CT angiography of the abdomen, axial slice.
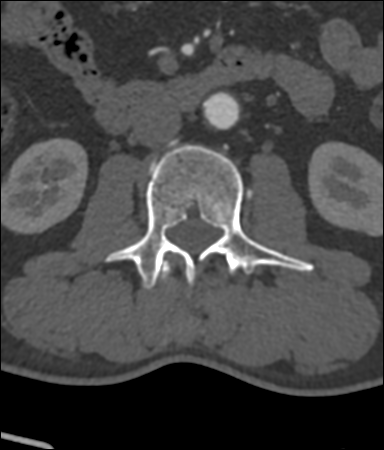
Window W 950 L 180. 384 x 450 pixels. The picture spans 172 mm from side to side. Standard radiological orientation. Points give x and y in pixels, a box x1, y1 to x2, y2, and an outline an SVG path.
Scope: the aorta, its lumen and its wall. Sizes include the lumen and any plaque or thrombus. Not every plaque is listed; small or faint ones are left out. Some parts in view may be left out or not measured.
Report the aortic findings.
Abdominal aorta x1=203 y1=95 x2=237 y2=131: not aneurysmal, dissected or narrowed, 17 x 16 mm.